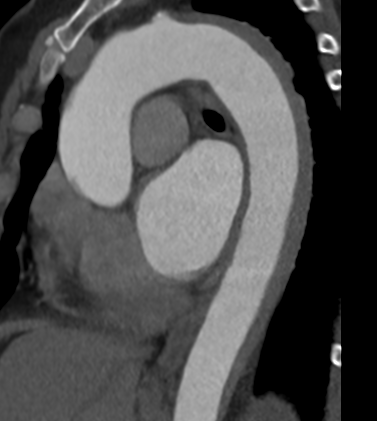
CT angiogram, oblique sagittal view along the aortic arch.
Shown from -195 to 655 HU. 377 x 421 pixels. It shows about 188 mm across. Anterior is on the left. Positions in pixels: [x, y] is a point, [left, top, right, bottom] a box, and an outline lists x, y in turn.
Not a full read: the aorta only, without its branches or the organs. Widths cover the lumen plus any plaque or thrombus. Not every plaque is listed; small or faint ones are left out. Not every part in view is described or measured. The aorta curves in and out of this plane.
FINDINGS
Aorta from the ascending part to the diaphragm [59, 14, 310, 420]: wider than usual in the arch and in the descending part, greatest width here about 36 mm. Non-calcified plaque or thrombus: [252, 335]; [298, 206].
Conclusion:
Mild dilatation of the aortic arch and descending aorta. Atherosclerosis, with non-calcified plaque or thrombus.